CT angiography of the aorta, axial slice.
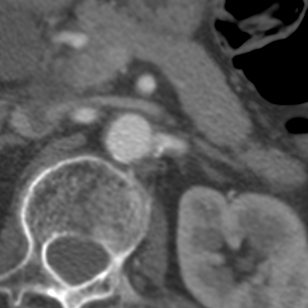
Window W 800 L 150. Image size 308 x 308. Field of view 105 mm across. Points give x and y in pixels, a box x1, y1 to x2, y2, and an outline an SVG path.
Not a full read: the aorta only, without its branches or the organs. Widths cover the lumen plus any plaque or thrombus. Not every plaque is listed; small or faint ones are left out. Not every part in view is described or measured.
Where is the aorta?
x1=109 y1=115 x2=155 y2=159.
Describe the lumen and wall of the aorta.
Patent lumen: about 300 HU.
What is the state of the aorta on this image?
No aneurysm, dissection or stenosis.
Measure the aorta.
Measuring 16 by 15 mm.